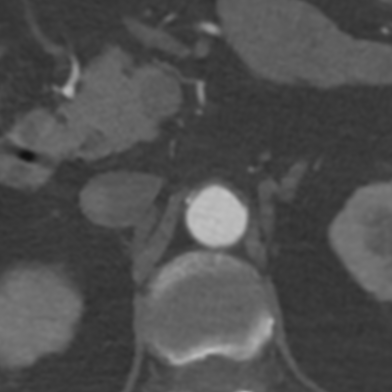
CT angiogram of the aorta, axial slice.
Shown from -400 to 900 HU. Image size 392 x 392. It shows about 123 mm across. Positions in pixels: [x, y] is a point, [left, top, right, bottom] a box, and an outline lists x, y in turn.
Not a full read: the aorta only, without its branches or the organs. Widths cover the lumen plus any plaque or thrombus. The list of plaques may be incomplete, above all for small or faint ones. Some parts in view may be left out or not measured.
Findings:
Aorta outline [206, 186, 227, 188, 247, 208, 244, 232, 231, 245, 210, 247, 186, 225, 184, 197]: single lumen, without aneurysm or stenosis, diameter about 20 mm.
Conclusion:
No aneurysm, dissection or stenosis here.